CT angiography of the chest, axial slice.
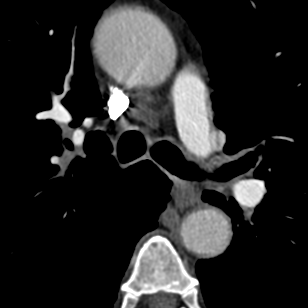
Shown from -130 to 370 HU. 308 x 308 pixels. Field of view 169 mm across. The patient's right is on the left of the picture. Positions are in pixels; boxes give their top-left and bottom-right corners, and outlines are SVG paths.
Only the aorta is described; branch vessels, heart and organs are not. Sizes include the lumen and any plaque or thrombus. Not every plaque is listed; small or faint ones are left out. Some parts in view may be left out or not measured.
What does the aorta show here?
Ascending aorta: x1=94 y1=8 x2=175 y2=86
- finding: mildly dilated
- size: diameter about 44 mm
- contrast-filled lumen: near 190 HU
Descending aorta: x1=177 y1=203 x2=230 y2=256
- finding: not aneurysmal, dissected or narrowed
- size: about 30 mm across
- contrast-filled lumen: near 190 HU
- non-calcified plaque or thrombus: outline M198 203H207L209 206L192 211L178 226V220L182 213Z, on the right anterior side